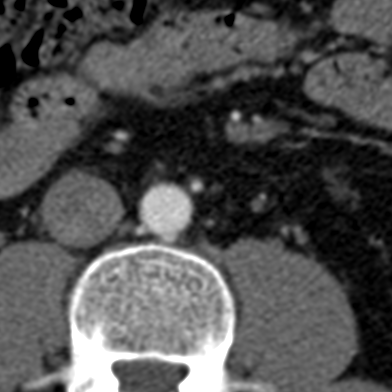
Transverse CT angiogram image through the abdomen.
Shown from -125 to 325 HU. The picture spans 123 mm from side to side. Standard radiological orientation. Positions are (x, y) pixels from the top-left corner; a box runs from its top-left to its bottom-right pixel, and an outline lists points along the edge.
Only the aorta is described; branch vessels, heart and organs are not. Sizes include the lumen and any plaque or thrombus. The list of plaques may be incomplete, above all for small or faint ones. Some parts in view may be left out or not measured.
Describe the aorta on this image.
Abdominal aorta (143, 186)-(189, 234): unremarkable, about 15 mm across. Contrast-filled lumen: about 210 HU.